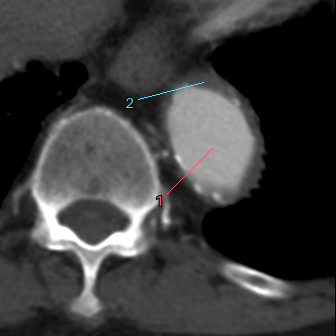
Axial CT angiography image of the aorta.
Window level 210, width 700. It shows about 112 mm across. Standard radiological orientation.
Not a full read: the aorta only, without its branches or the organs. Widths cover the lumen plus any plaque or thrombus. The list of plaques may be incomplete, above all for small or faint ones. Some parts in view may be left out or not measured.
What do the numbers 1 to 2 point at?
1. Contrast-filled lumen of the aorta.
2. Non-calcified wall material in the aorta.
Mild dilatation of the aorta. Non-calcified plaque or thrombus.